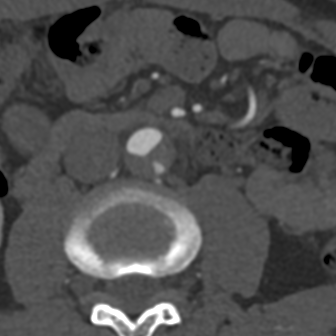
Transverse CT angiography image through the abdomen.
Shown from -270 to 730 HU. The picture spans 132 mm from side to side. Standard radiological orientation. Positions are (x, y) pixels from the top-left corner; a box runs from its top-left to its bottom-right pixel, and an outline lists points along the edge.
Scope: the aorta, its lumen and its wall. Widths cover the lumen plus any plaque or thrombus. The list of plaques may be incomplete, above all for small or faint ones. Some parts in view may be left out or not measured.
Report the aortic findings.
Abdominal aorta (125, 128)-(173, 176): dissected segment, about 19 mm across. True lumen: outline (144, 128) (158, 129) (162, 138) (146, 154) (132, 154) (127, 150) (127, 141) (135, 131), on the right anterior side. Non-calcified wall material: outline (164, 133) (173, 145) (170, 166) (156, 176) (136, 173) (128, 165) (125, 152) (146, 155) (161, 142), along the left posterior wall, about 80 HU.